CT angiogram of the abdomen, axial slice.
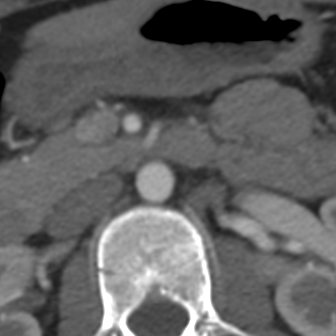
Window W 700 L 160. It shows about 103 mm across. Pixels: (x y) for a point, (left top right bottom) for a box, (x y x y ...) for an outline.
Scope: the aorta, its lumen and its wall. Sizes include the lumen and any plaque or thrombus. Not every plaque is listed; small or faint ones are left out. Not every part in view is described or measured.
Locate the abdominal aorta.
(138 164 172 200).
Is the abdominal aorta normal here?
Unremarkable.
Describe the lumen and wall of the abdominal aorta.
Contrast-filled lumen: about 270 HU.
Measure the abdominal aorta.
Measuring 12 by 11 mm.